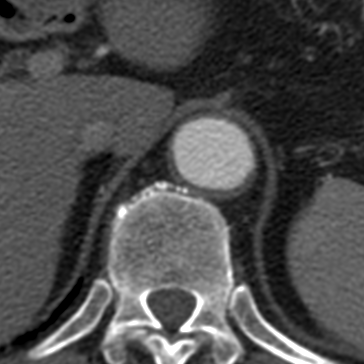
Axial CT angiogram image of the aorta.
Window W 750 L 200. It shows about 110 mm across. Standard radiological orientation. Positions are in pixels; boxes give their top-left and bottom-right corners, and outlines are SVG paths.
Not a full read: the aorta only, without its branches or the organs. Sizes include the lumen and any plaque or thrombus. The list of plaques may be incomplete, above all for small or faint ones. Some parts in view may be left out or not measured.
FINDINGS
Aorta x1=170 y1=115 x2=255 y2=196: not aneurysmal, dissected or narrowed, about 26 mm across. Patent lumen: outline M213 117L235 124L249 143L251 168L232 187L213 189L193 183L177 164L174 151L177 134L186 124Z, near 320 HU. Non-calcified plaque or thrombus: (x=221, y=192), along the posterior wall, about 60 HU.
Conclusion:
No aneurysm, dissection or stenosis here. Atherosclerosis, with non-calcified plaque or thrombus.